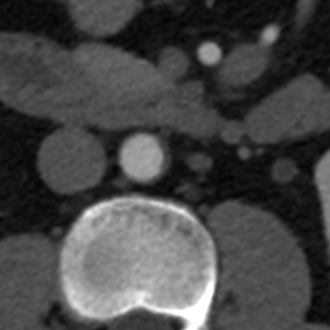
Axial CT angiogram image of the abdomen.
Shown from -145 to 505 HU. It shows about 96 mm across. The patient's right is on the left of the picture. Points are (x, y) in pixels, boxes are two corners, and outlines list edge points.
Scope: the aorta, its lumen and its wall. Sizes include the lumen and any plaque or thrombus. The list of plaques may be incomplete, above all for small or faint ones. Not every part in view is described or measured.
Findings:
Abdominal aorta (121, 139)-(161, 177): unremarkable, diameter about 12 mm. Contrast-filled lumen: near 260 HU.
IMPRESSION
Normal aorta here.